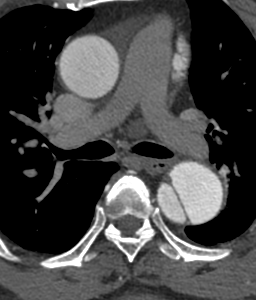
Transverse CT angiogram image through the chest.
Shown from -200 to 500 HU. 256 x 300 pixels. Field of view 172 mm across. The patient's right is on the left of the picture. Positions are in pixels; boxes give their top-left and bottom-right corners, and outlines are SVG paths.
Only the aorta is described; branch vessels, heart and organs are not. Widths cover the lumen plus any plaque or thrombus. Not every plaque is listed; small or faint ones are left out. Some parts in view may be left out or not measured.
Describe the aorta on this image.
Ascending aorta: outline M90 37L101 39L109 45L114 52L117 64L116 76L113 83L96 96L82 95L74 90L63 78L61 69V59L68 47L78 39Z
- finding: borderline in width, below aneurysm size; no dissection or stenosis
- size: diameter about 39 mm
- contrast-filled lumen: near 250 HU
Descending aorta: outline M182 161H196L203 164L225 184L220 208L214 216L204 222L196 224H192L188 221L183 223L176 222L157 194L158 188L167 179L168 173L173 166Z
- finding: dissected and aneurysmal
- size: about 43 mm across
- true lumen: outline M163 182L174 188L183 205L187 215L183 223L174 220L157 194V190Z, on the right posterior side
- false lumen: outline M182 161H196L203 164L208 167L221 182L223 196L220 208L214 216L204 222H191L178 193L171 183L172 180L168 173L175 164Z, near 350 HU
The ascending aorta is spared here and on the rest of the scan: Stanford type B.